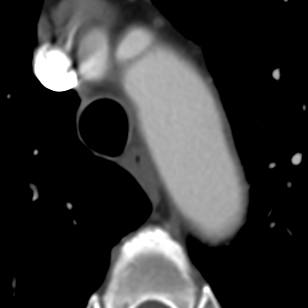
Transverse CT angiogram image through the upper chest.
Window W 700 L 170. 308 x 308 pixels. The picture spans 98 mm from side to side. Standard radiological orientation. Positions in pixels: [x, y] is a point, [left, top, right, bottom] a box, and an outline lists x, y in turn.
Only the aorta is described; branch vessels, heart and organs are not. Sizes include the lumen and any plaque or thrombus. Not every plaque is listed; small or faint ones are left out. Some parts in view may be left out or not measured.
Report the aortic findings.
[{"segment": "aortic arch", "location": "outline [132, 29, 143, 29, 156, 48, 173, 52, 184, 61, 213, 99, 240, 187, 236, 219, 221, 234, 208, 234, 180, 210, 153, 160, 140, 128, 138, 109, 128, 95, 126, 66, 117, 57, 121, 40]", "finding": "single lumen, without aneurysm or stenosis", "size": "cut lengthwise, about 24 mm wide", "lumen": "about 290 HU"}]